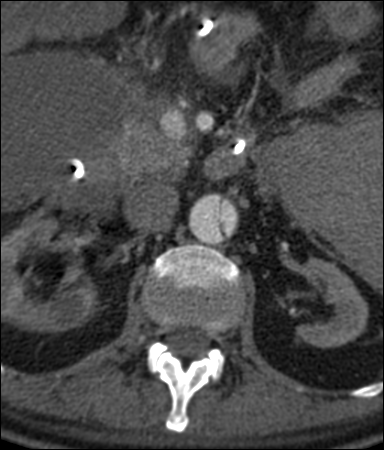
Transverse CT angiogram image through the abdomen.
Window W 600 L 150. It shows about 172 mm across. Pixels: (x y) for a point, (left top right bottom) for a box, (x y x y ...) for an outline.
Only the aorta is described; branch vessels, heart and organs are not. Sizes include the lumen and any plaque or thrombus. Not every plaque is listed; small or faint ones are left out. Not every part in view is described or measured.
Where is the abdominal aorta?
(191 195 236 242).
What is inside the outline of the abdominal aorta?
True lumen: outline (223 200 226 200 236 213 236 221 230 234 224 230 224 224 217 216 218 204), on the left side, near 250 HU. False lumen: outline (209 195 219 196 215 215 222 239 218 242 204 242 191 227 192 209 199 200), along the right wall, near 240 HU.
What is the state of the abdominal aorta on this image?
Dissection.
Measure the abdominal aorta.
21 x 20 mm.